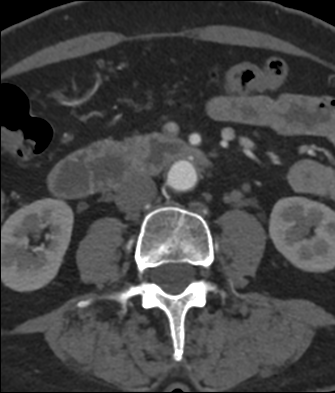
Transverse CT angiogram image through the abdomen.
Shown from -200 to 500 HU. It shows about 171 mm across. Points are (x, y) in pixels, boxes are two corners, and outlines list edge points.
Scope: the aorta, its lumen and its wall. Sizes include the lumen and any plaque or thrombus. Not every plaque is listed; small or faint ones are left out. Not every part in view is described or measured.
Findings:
Abdominal aorta (168, 161)-(195, 189): no aneurysm, dissection or stenosis, 15 x 14 mm.
Summary:
No aneurysm, dissection or stenosis here.